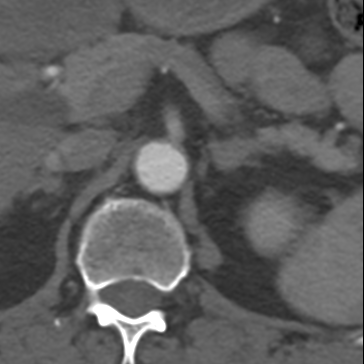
Axial CT angiogram image of the abdomen.
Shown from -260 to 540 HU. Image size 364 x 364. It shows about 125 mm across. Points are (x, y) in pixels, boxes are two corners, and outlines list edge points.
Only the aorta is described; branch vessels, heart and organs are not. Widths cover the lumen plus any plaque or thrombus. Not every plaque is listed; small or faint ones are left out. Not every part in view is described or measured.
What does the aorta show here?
Abdominal aorta (138, 144)-(186, 190): single lumen, without aneurysm or stenosis, about 16 mm across.